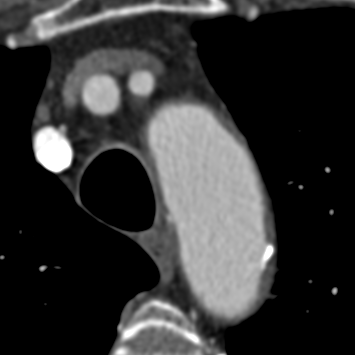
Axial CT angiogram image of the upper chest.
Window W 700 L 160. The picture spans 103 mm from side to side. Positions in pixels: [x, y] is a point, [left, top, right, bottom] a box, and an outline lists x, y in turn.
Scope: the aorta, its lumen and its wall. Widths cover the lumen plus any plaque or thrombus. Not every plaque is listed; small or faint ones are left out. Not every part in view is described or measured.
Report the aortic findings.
Aortic arch [146, 104, 272, 316]: no aneurysm, dissection or stenosis, cut lengthwise, about 28 mm wide. Patent lumen: near 290 HU. Non-calcified plaque or thrombus: outline [268, 261, 272, 263, 272, 279, 261, 295, 261, 274]. Wall calcification: [269, 251].